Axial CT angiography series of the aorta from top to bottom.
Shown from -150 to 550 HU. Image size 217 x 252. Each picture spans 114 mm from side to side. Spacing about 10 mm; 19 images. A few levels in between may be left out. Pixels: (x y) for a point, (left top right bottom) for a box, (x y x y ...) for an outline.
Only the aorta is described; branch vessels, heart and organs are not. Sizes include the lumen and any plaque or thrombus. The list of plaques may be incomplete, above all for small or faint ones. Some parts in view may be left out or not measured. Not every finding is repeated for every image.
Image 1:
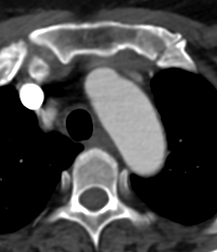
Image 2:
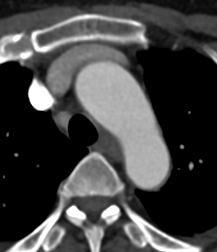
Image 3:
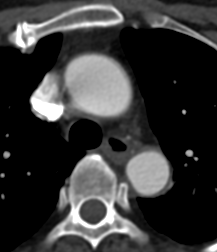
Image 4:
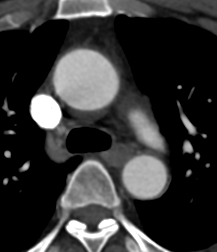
Image 4. Ascending aorta (54 50 118 109): not aneurysmal, dissected or narrowed, about 33 mm across. Descending aorta (123 156 165 197): normal, diameter about 22 mm.
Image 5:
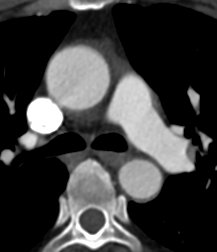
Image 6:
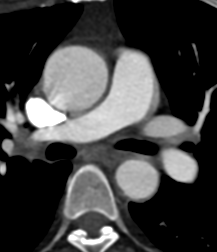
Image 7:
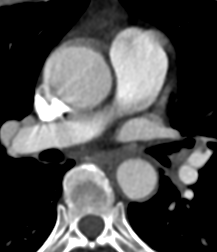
Image 5. Ascending aorta (46 46 109 109): single lumen, without aneurysm or stenosis, about 34 mm across. Descending aorta (119 160 160 197): normal, about 21 mm across.
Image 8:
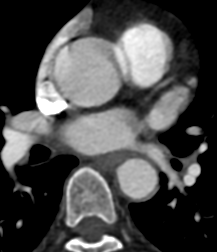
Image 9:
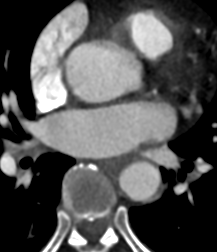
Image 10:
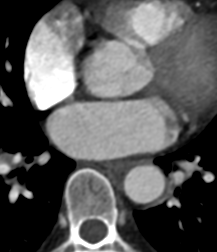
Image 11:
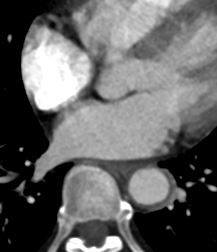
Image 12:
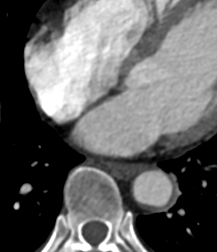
Image 10. Descending aorta (124 166 164 202): unremarkable, diameter about 20 mm.
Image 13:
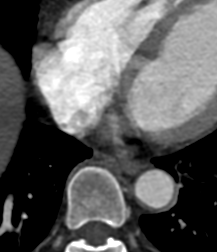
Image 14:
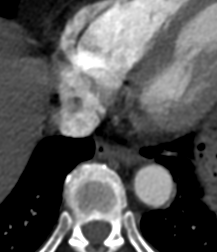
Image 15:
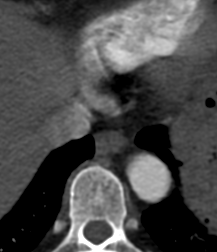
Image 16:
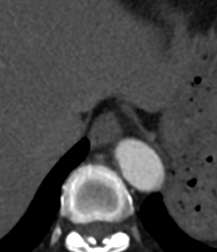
Image 15. Descending aorta (129 156 168 200): normal, measuring 24 by 20 mm.
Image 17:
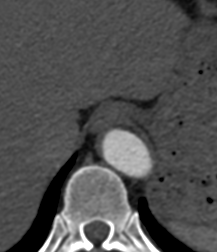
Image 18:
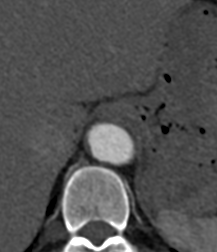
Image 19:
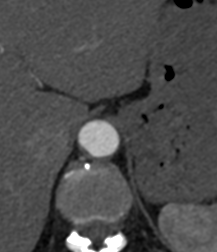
Image 18. Descending aorta (84 124 132 163): single lumen, without aneurysm or stenosis, about 20 mm wide, cut at a slant.
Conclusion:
Borderline calibre of the ascending aorta, seen on image 7. No dissection or stenosis on these images. Non-calcified plaque or thrombus.